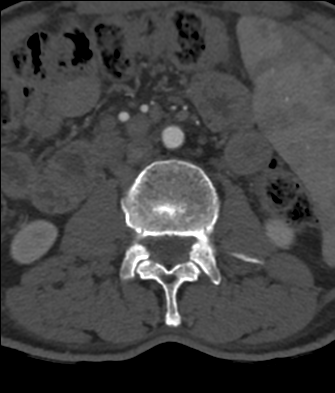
CT angiography of the abdomen, axial slice.
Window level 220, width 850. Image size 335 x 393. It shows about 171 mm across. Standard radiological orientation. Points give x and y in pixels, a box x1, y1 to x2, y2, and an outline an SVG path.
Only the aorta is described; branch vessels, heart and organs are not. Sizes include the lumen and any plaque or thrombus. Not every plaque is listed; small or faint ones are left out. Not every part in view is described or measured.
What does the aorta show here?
Abdominal aorta: outline M168 126H176L182 132V142L176 147H168L162 140V132Z
- finding: not aneurysmal, dissected or narrowed
- size: 12 x 11 mm